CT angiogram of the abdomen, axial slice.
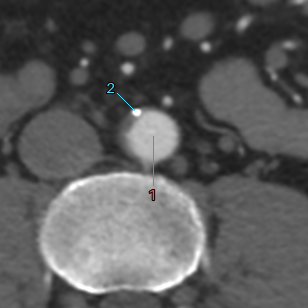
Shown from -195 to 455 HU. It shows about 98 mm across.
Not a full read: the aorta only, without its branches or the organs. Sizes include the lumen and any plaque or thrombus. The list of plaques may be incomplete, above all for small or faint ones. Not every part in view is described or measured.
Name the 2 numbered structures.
1. Patent lumen of the abdominal aorta.
2. Calcified plaque in the abdominal aorta.
No aneurysm, dissection or stenosis here. Atherosclerosis, with calcified plaque and non-calcified plaque or thrombus.